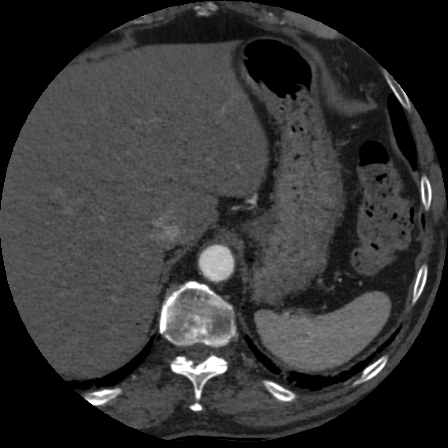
Transverse CT image through the aorta.
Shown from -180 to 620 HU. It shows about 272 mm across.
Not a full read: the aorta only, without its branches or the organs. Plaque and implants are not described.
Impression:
This is an arterial-phase CT angiogram. The aortic blood measures about 410 HU. No aneurysm or dissection.